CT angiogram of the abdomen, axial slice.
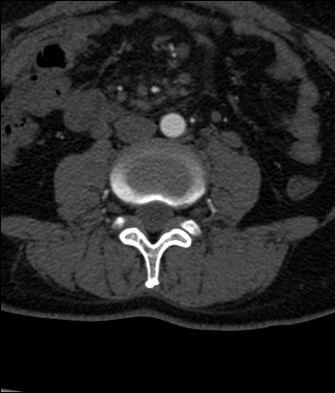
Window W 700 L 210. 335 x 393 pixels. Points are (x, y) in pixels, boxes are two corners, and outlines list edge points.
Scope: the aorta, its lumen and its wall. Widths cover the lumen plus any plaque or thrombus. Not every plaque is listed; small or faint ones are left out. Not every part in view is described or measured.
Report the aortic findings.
Abdominal aorta (160, 114)-(185, 137): single lumen, without aneurysm or stenosis.